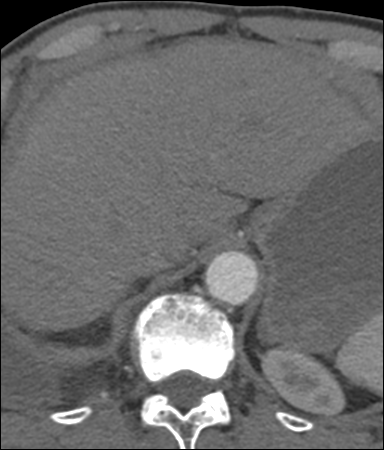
Transverse CT angiogram image through the aorta.
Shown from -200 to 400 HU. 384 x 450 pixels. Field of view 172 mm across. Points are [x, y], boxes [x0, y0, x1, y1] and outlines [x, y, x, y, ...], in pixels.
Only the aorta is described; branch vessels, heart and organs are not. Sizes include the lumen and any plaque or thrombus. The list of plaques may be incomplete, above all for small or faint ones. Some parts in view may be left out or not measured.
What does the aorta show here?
Aorta [206, 252, 257, 303]: no aneurysm, dissection or stenosis, about 23 mm across. Contrast-filled lumen: near 220 HU.